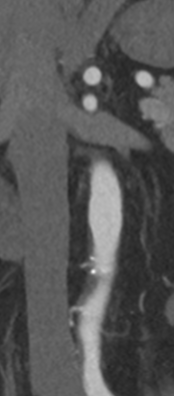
CT angiogram of the abdomen, coronal view.
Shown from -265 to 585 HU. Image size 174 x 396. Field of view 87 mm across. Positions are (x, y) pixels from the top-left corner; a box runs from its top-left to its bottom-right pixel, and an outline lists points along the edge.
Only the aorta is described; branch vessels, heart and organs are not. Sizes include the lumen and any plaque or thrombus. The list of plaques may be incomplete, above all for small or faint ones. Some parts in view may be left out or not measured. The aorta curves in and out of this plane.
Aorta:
Abdominal aorta outline (98, 164) (108, 166) (116, 179) (121, 219) (99, 320) (98, 347) (83, 347) (79, 326) (81, 308) (87, 302) (82, 296) (94, 269) (88, 238) (92, 173): not aneurysmal, dissected or narrowed, up to about 16 mm wide on this picture. Non-calcified plaque or thrombus: (91, 243); outline (92, 275) (99, 276) (99, 282) (93, 293) (83, 300) (85, 289) (90, 284) (87, 281). Wall calcification: (94, 271).
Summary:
No aneurysm, dissection or stenosis here. Atherosclerosis, with calcified and non-calcified wall material.